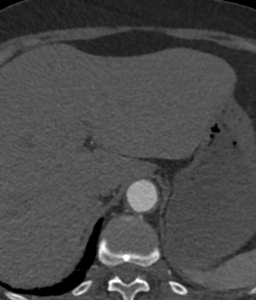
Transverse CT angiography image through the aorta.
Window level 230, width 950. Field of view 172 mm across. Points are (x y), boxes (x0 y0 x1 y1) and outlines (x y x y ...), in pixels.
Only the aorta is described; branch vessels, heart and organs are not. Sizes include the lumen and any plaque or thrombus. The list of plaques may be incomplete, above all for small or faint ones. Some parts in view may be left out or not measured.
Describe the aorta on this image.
Aorta: (127 180 156 211)
- finding: no aneurysm, dissection or stenosis
- size: diameter about 21 mm